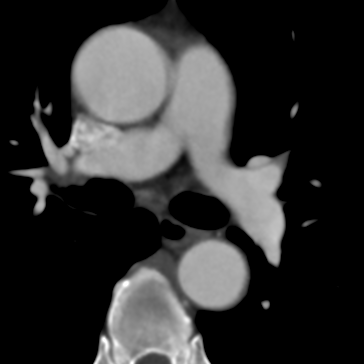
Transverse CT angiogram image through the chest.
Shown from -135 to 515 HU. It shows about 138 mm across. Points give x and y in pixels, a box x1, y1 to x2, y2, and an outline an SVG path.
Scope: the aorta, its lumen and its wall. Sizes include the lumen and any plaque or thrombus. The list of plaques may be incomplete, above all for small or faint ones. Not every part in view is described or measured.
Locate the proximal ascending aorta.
x1=74 y1=28 x2=172 y2=122.
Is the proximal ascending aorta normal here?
Borderline in width, below aneurysm size; no dissection or stenosis.
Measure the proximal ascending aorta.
Measuring 36 by 36 mm.
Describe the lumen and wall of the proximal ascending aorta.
Lumen: about 290 HU.
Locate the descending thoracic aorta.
x1=178 y1=240 x2=244 y2=306.
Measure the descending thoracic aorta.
Diameter about 25 mm.
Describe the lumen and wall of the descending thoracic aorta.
Lumen: near 290 HU.
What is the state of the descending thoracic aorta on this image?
No aneurysm, dissection or stenosis.